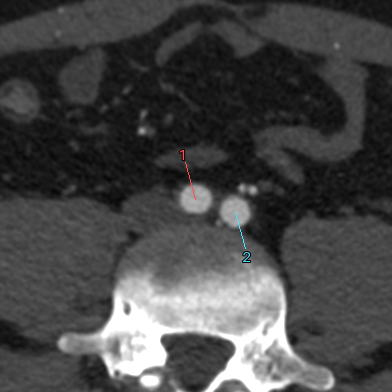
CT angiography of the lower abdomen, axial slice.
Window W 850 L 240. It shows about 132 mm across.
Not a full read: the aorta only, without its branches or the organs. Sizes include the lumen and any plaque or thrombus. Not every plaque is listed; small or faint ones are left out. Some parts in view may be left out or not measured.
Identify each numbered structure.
1. Contrast-filled lumen of the right iliac artery.
2. Contrast-filled lumen of the left iliac artery.
No aneurysm, dissection or stenosis here.